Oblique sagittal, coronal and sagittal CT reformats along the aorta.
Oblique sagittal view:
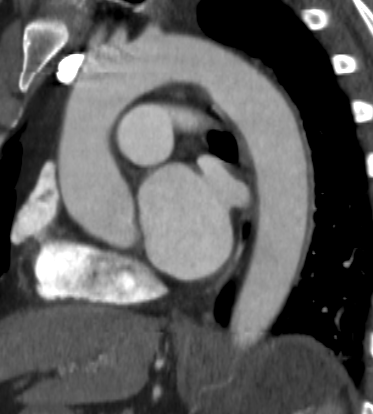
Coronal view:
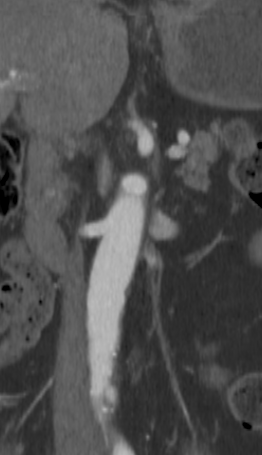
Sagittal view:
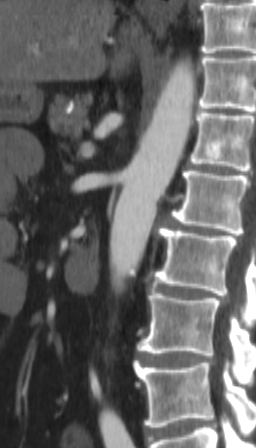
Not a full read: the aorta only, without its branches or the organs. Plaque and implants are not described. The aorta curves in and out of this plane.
IMPRESSION
This is an arterial-phase CT angiogram. Attenuation in the aorta is near 370 HU. No aneurysm or dissection; normal aorta or age-related change in a patient over 70.